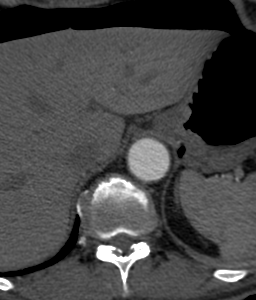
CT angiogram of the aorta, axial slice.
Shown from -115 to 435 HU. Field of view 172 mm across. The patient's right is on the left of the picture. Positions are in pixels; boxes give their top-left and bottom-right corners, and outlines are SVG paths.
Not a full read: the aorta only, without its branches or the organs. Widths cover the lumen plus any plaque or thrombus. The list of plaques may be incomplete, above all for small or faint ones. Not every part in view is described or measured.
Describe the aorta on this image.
Aorta: x1=128 y1=138 x2=169 y2=181
- finding: not aneurysmal, dissected or narrowed
- size: diameter about 29 mm